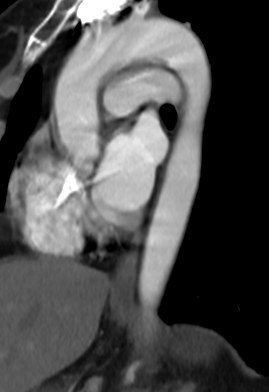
Oblique sagittal (candy-cane) CT angiogram reformat of the thoracic aorta.
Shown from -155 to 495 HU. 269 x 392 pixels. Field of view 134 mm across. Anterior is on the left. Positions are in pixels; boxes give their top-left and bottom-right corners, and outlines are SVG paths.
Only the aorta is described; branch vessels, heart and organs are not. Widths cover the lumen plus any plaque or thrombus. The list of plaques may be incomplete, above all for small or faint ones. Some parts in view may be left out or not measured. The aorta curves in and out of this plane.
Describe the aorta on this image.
Aorta from the ascending part to the descending thoracic part outline M139 11L185 28L203 52L208 75L197 187L151 316L144 312L139 282L145 238L186 114L185 84L160 57H136L98 79L96 135L60 134L55 109L58 81L86 29L109 18L117 26Z: single lumen, without aneurysm or stenosis, greatest width here about 22 mm.